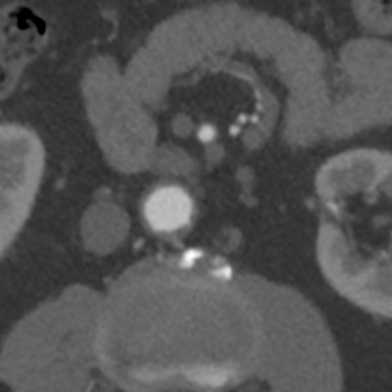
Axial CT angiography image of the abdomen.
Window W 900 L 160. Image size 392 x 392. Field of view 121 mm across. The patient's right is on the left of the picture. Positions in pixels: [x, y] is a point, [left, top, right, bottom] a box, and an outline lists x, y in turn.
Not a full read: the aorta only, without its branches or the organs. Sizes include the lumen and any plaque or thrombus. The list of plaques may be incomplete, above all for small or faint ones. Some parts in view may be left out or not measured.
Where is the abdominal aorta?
[145, 189, 190, 229].
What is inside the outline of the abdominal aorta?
Lumen: near 360 HU.
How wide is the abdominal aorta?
14 x 13 mm.
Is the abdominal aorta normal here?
Not aneurysmal, dissected or narrowed.